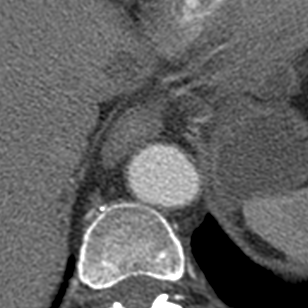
Transverse CT angiogram image through the aorta.
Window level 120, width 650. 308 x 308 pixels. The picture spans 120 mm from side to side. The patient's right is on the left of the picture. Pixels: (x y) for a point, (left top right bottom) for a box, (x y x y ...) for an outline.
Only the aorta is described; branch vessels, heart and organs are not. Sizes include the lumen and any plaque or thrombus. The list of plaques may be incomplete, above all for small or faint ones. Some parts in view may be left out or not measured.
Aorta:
Aorta outline (149 145 174 147 193 166 198 175 198 190 186 202 161 204 143 201 130 187 128 167): single lumen, without aneurysm or stenosis, short axis about 23 mm (oblique cut).
Impression:
No aneurysm, dissection or stenosis here.